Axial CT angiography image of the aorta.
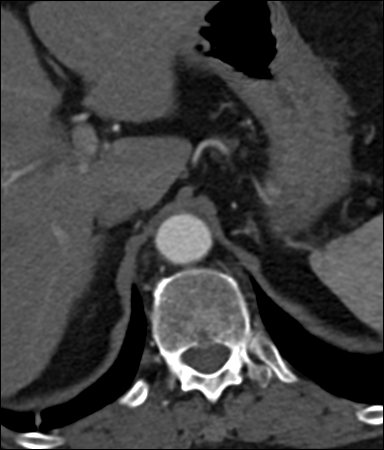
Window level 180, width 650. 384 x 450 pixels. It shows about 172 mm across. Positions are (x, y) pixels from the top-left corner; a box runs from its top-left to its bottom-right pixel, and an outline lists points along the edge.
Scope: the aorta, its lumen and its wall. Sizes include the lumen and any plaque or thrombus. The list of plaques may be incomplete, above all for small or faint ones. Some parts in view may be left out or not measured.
FINDINGS
Aorta outline (174, 216) (197, 219) (207, 229) (209, 246) (202, 255) (188, 261) (174, 261) (158, 247) (159, 228): single lumen, without aneurysm or stenosis, 24 x 20 mm.
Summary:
No aneurysm, dissection or stenosis here.